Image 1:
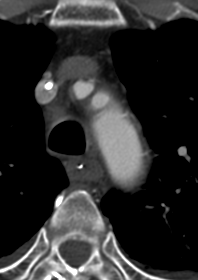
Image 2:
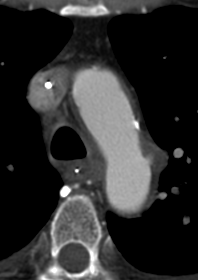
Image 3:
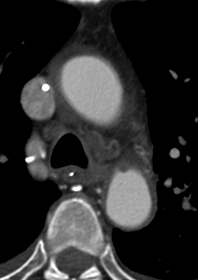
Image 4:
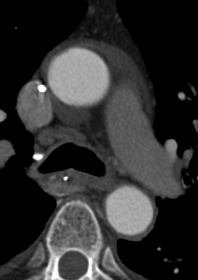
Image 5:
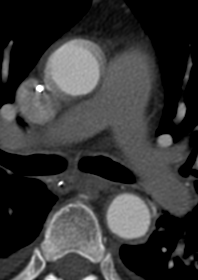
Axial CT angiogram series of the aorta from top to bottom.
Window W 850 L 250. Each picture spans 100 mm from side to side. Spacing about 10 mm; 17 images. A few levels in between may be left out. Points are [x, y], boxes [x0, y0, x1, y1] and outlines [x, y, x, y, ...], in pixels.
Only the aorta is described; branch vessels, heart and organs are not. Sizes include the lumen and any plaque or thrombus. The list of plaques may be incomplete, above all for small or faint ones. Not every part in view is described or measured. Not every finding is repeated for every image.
Image 5. Ascending aorta outline [75, 39, 92, 43, 99, 55, 99, 78, 95, 86, 84, 94, 68, 94, 60, 89, 54, 89, 45, 80, 48, 59, 63, 44]: not aneurysmal, dissected or narrowed, diameter about 28 mm. Descending aorta outline [122, 194, 133, 194, 148, 209, 148, 228, 140, 236, 122, 237, 109, 228, 109, 205]: no aneurysm, dissection or stenosis, 23 x 21 mm.
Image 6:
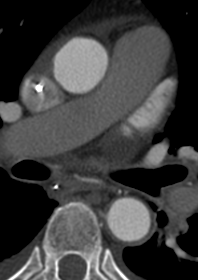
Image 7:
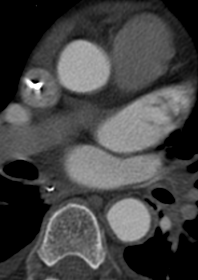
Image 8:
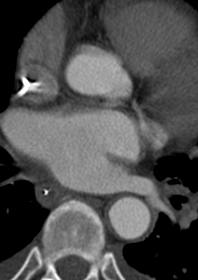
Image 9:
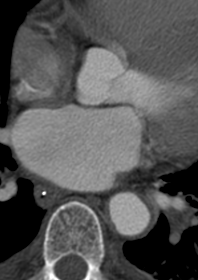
Image 8. Proximal ascending aorta outline [88, 50, 104, 51, 119, 62, 120, 68, 128, 79, 128, 90, 125, 93, 115, 96, 82, 93, 68, 82, 67, 69, 71, 61, 83, 51]: no aneurysm, dissection or stenosis, short axis about 23 mm (oblique cut). Descending aorta outline [125, 197, 137, 198, 147, 207, 149, 213, 147, 228, 132, 239, 117, 235, 108, 224, 110, 208]: no aneurysm, dissection or stenosis, measuring 22 by 21 mm.
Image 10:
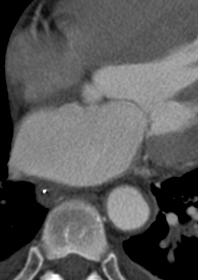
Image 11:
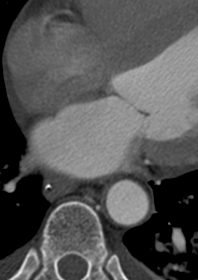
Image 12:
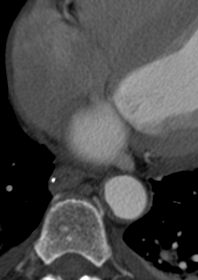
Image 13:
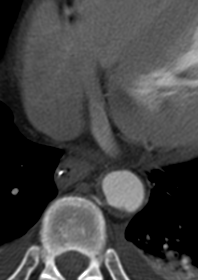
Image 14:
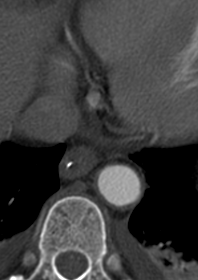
Image 13. Aorta outline [120, 171, 132, 173, 143, 188, 141, 203, 133, 211, 114, 212, 105, 207, 100, 197, 100, 186, 104, 178, 109, 173]: not aneurysmal, dissected or narrowed, measuring 23 by 21 mm. Non-calcified wall material: [106, 203], along the right posterior wall.
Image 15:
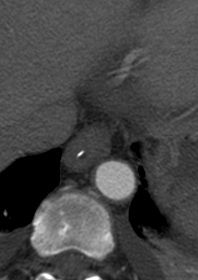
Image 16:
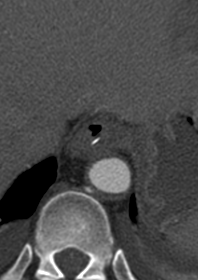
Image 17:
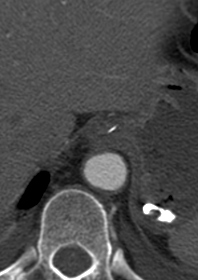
Image 15. Aorta outline [109, 161, 124, 164, 132, 172, 132, 191, 120, 199, 105, 195, 97, 187, 97, 169]: no aneurysm, dissection or stenosis, 20 x 18 mm.
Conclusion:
In the parts described, no aneurysm, dissection or stenosis on these images. Atherosclerosis, with calcified plaque and non-calcified plaque or thrombus.